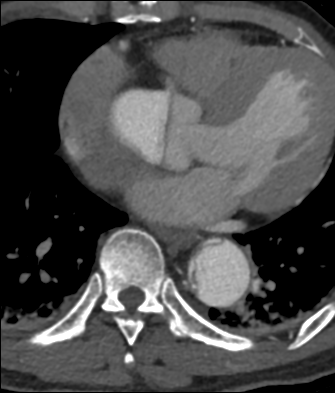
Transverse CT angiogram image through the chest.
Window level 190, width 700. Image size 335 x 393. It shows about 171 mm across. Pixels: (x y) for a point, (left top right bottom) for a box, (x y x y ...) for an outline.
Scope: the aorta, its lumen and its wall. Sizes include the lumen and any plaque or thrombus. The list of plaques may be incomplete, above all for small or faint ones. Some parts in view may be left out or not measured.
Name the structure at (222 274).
False lumen of the descending aorta.
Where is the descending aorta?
(189 240 248 306).
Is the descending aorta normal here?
Dissection, with two lumens.
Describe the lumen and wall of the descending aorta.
True lumen: (192 266), on the right side, about 290 HU. False lumen: (222 274), near 320 HU.
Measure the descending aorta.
Diameter about 32 mm.